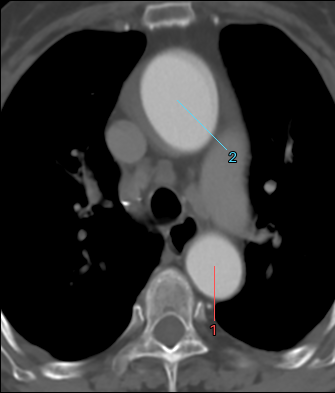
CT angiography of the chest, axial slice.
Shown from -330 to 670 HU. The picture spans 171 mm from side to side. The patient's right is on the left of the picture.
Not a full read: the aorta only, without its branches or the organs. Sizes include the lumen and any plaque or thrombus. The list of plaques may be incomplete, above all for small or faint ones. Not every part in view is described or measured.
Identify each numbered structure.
1. Patent lumen of the descending aorta.
2. Patent lumen of the ascending aorta.
Borderline calibre of the ascending aorta.